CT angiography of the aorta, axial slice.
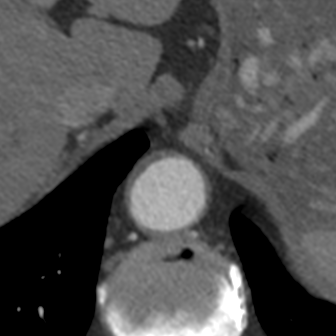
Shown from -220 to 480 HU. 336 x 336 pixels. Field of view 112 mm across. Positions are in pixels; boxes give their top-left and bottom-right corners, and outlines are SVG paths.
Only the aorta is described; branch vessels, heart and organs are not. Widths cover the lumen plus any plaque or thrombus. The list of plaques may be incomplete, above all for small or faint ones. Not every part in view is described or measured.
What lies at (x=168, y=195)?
Lumen of the aorta.
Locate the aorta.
x1=128 y1=156 x2=211 y2=235.
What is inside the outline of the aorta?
Lumen: near 260 HU.
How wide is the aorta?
Diameter about 28 mm.
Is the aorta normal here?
Not aneurysmal, dissected or narrowed.